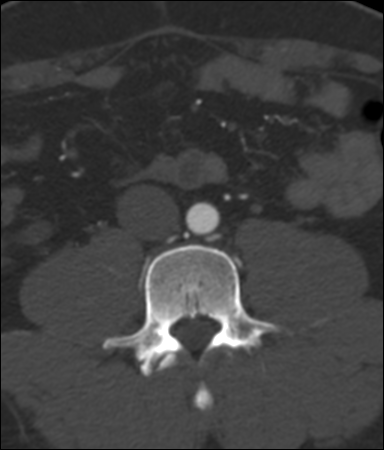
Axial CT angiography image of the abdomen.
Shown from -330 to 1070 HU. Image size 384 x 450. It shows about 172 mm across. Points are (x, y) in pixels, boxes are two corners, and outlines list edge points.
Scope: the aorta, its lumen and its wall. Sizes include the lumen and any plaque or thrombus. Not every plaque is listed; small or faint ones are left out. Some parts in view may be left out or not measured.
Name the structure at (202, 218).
Contrast-filled lumen of the abdominal aorta.
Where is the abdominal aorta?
Outline (198, 203) (209, 204) (218, 213) (218, 222) (209, 233) (195, 233) (186, 222) (189, 209).
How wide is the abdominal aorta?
Diameter about 14 mm.
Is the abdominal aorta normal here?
Unremarkable.
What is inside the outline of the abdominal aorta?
Contrast-filled lumen: about 580 HU.